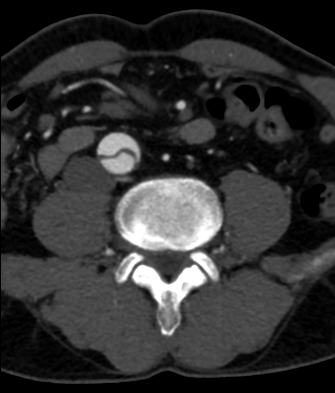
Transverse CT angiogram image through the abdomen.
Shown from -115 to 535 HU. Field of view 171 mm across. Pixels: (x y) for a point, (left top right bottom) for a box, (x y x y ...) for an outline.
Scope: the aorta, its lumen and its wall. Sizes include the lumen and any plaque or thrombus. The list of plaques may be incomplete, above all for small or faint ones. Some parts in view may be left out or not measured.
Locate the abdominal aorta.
(98 134 137 172).
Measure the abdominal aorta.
About 20 mm across.
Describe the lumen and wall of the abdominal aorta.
True lumen: (123 159), on the posterior side, near 340 HU. False lumen: (111 144), along the anterior wall, about 350 HU.
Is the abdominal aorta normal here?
Dissection, with two lumens.